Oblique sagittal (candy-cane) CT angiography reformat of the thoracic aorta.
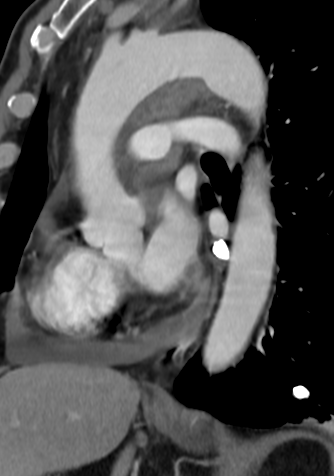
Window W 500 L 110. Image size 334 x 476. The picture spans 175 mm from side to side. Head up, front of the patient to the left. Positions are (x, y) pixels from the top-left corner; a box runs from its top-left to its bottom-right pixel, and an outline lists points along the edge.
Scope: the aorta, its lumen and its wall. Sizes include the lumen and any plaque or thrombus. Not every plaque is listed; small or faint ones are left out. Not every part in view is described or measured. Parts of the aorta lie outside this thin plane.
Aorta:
Aorta from the ascending part to the descending thoracic part outline (149, 32) (224, 34) (253, 59) (262, 102) (254, 116) (213, 91) (202, 76) (166, 79) (135, 103) (113, 135) (109, 165) (122, 178) (108, 181) (121, 182) (127, 195) (86, 196) (74, 162) (84, 89) (103, 53): no aneurysm, dissection or stenosis, greatest width here about 30 mm.
Descending thoracic aorta outline (246, 154) (265, 154) (265, 164) (270, 166) (273, 176) (270, 200) (265, 205) (273, 211) (275, 253) (265, 296) (244, 341) (225, 363) (210, 367) (206, 347) (225, 296) (233, 255) (235, 218) (238, 211) (249, 210) (241, 200) (239, 183): no aneurysm, dissection or stenosis, only partly in this plane. Contrast-filled lumen: outline (247, 187) (265, 199) (270, 216) (273, 236) (270, 277) (253, 324) (238, 351) (225, 363) (210, 367) (206, 347) (225, 296) (236, 229) (241, 220) (254, 214) (249, 204) (244, 202), about 200 HU. Non-calcified plaque or thrombus: outline (246, 154) (265, 155) (267, 161) (265, 164) (270, 167) (270, 173) (273, 176) (269, 200) (251, 185) (248, 185) (244, 190) (246, 195) (244, 199) (241, 198) (242, 191) (239, 183); (273, 227).
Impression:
No aneurysm, dissection or stenosis here. Atherosclerosis, with non-calcified plaque or thrombus.